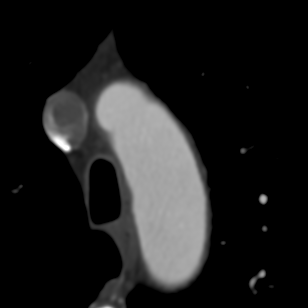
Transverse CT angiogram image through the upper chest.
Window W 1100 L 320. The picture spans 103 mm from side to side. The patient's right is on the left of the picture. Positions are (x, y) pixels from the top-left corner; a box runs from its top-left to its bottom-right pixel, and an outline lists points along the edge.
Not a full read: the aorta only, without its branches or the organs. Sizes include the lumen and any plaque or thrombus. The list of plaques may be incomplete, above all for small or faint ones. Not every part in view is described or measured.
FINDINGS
Aortic arch outline (117, 74) (125, 74) (147, 86) (159, 98) (161, 106) (182, 131) (204, 187) (206, 238) (202, 256) (196, 270) (177, 285) (159, 281) (148, 270) (134, 222) (132, 194) (122, 166) (114, 150) (94, 128) (92, 95): no aneurysm, dissection or stenosis, seen along its length, about 25 mm in width.
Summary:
No aneurysm, dissection or stenosis here.